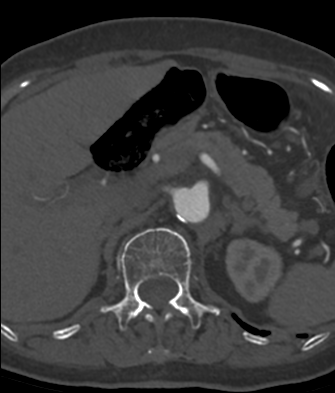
CT angiography of the abdomen, axial slice.
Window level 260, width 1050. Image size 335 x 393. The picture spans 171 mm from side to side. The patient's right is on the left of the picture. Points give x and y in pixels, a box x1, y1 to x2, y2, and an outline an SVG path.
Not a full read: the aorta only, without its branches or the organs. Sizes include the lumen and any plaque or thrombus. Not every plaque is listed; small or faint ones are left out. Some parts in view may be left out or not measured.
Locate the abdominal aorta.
x1=174 y1=190 x2=207 y2=222.
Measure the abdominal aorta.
Measuring 18 by 17 mm.
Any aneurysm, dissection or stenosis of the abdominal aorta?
Not aneurysmal, dissected or narrowed.
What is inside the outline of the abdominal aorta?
Contrast-filled lumen: about 400 HU. Calcified plaque: (x=182, y=219), on the right posterior side.